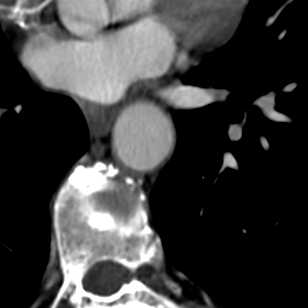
Transverse CT angiography image through the chest.
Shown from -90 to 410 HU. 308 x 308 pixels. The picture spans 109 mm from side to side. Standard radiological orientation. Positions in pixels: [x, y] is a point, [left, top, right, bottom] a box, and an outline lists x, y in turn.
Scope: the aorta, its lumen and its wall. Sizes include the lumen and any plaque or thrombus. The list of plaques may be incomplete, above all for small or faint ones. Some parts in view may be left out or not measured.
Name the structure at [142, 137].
Patent lumen of the descending aorta.
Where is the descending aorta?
[116, 107, 170, 169].
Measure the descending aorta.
Diameter about 21 mm.
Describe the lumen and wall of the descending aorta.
Patent lumen: near 220 HU.
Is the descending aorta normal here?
Not aneurysmal, dissected or narrowed.